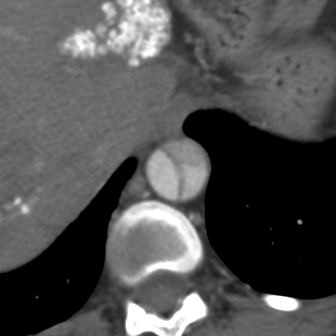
Axial CT angiography image of the aorta.
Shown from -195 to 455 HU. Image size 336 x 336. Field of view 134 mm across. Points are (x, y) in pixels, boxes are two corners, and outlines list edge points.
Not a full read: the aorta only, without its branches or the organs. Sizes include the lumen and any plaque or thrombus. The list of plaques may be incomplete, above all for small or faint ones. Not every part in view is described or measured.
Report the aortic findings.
Aorta: (148, 143)-(206, 198)
- finding: dissection
- size: about 23 mm across
- true lumen: outline (158, 150) (165, 152) (174, 166) (182, 171) (180, 198) (160, 195) (149, 181) (148, 162), along the right wall
- false lumen: (193, 172), on the left side, near 230 HU